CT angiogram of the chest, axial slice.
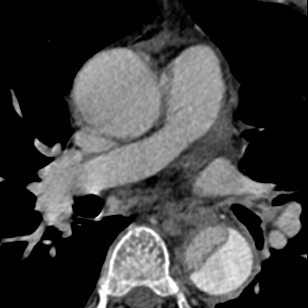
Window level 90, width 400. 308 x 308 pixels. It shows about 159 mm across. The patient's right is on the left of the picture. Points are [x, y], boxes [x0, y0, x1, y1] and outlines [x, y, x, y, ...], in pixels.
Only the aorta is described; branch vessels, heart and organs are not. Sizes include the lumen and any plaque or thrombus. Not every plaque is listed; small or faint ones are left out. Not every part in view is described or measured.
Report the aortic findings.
Proximal ascending aorta outline [118, 48, 130, 50, 135, 54, 159, 86, 158, 115, 138, 135, 101, 133, 90, 116, 80, 110, 75, 99, 76, 78, 85, 65, 94, 56]: mildly dilated, diameter about 44 mm.
Descending thoracic aorta outline [208, 227, 233, 228, 245, 239, 251, 250, 250, 274, 229, 294, 210, 294, 191, 280, 191, 271, 186, 262, 186, 249]: dissection, 36 x 34 mm. True lumen: [204, 242], along the right anterior wall. False lumen: outline [229, 228, 236, 230, 250, 247, 250, 274, 229, 294, 210, 294, 191, 280, 191, 274, 195, 269, 200, 268, 200, 262, 204, 263, 225, 243], on the left posterior side, near 210 HU.
The ascending aorta is spared here and on the rest of the scan: Stanford type B.